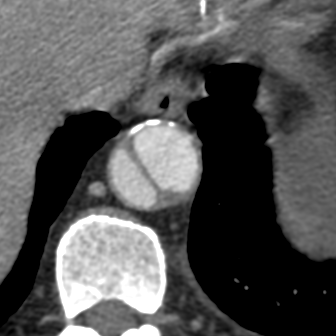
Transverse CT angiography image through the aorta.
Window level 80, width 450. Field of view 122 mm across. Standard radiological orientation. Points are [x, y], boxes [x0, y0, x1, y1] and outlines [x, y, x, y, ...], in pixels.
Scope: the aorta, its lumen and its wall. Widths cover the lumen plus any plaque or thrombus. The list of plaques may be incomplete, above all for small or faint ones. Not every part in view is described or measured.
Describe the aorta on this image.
Aorta: [111, 120, 198, 206]
- finding: dissected, with a true and a false lumen
- size: 33 x 31 mm
- true lumen: outline [119, 148, 127, 152, 156, 191, 156, 200, 150, 206, 130, 204, 113, 184, 111, 160], along the right posterior wall, about 190 HU
- false lumen: outline [161, 123, 189, 135, 195, 149, 198, 169, 195, 181, 185, 191, 161, 189, 135, 152, 134, 133, 141, 133, 149, 127, 157, 130], along the left anterior wall, near 210 HU
- non-calcified wall material: outline [128, 137, 132, 139, 135, 160, 117, 145, 120, 139], on the right anterior side; outline [159, 189, 180, 192, 182, 196, 174, 202, 157, 206], on the posterior side
- calcified plaque: [152, 122], on the anterior side; [171, 124], on the left anterior side